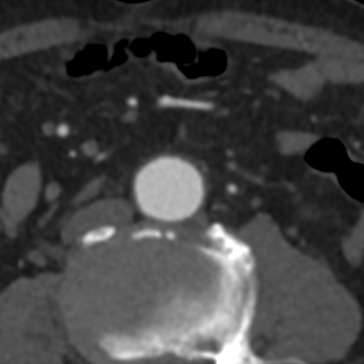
CT angiography of the abdomen, axial slice.
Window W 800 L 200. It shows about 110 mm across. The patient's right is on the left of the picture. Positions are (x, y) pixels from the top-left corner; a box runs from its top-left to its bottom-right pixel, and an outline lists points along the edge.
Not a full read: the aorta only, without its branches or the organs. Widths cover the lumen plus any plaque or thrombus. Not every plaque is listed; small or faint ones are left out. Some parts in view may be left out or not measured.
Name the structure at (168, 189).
Contrast-filled lumen of the abdominal aorta.
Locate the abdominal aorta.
(135, 156)-(203, 219).
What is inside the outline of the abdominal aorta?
Contrast-filled lumen: near 370 HU.
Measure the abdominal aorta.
21 x 19 mm.
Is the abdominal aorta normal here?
Single lumen, without aneurysm or stenosis.